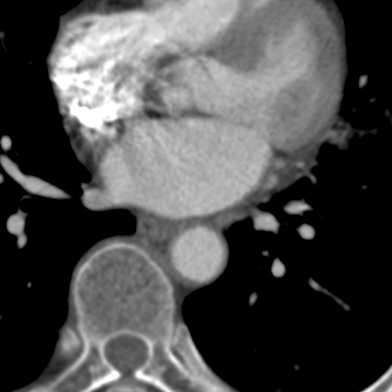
Axial CT angiography image of the chest.
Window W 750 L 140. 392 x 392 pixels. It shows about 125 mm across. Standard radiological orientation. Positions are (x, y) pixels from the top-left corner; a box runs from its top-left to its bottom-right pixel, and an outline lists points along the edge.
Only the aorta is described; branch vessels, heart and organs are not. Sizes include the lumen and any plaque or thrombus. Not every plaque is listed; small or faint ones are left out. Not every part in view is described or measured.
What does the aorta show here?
Descending aorta (172, 228)-(221, 279): not aneurysmal, dissected or narrowed, diameter about 16 mm.